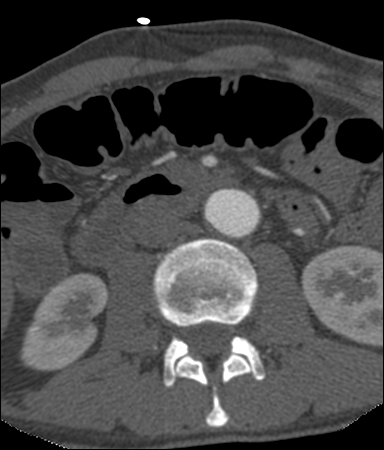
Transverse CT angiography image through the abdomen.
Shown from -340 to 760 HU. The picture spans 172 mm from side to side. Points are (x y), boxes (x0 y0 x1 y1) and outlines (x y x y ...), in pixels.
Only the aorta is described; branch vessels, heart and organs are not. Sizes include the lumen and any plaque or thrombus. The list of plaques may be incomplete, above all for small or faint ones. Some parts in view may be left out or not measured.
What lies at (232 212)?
Patent lumen of the abdominal aorta.
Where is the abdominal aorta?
(206 189 258 236).
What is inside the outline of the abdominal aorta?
Patent lumen: near 430 HU.
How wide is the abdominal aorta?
Measuring 24 by 20 mm.
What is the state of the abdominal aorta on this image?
Single lumen, without aneurysm or stenosis.